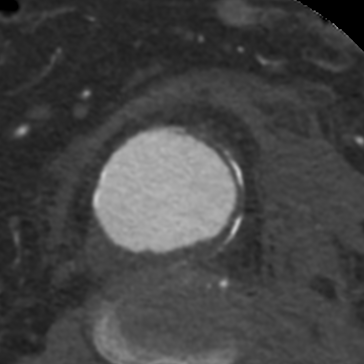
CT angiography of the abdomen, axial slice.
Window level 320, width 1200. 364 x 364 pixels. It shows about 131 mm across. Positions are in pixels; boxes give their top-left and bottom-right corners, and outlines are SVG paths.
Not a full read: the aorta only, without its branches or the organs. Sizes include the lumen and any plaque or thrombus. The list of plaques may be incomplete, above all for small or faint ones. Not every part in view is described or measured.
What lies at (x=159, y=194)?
Patent lumen of the abdominal aorta.
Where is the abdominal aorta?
x1=89 y1=125 x2=241 y2=279.
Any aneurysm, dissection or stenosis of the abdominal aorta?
Aneurysmal dilatation.
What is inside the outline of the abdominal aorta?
Patent lumen: (x=159, y=194), near 500 HU. Non-calcified plaque or thrombus: (x=170, y=261), along the posterior wall, about 50 HU. Wall calcification: (x=96, y=198), along the right wall; (x=104, y=174), on the right anterior side.
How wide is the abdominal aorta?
Measuring 57 by 52 mm.